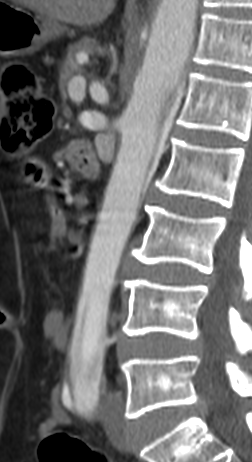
CT angiography of the abdomen, sagittal view.
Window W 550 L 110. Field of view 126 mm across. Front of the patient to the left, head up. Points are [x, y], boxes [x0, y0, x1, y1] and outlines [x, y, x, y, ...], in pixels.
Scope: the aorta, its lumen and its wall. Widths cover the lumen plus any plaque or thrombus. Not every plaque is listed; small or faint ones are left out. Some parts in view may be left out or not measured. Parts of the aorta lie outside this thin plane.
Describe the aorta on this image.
Aorta from the descending thoracic part to the abdominal part outline [153, 0, 195, 0, 183, 92, 115, 268, 106, 307, 97, 400, 92, 410, 71, 410, 62, 394, 71, 380, 70, 351, 78, 306, 91, 244, 122, 145, 115, 122, 128, 109, 126, 87]: dissection, greatest width here about 27 mm. True lumen: outline [162, 0, 195, 0, 191, 47, 181, 75, 159, 98, 163, 104, 144, 180, 153, 172, 141, 184, 120, 251, 104, 332, 99, 338, 84, 327, 85, 308, 72, 358, 91, 244, 122, 145, 115, 124, 132, 102], near 220 HU. False lumen: outline [64, 385, 68, 389, 72, 404, 69, 407, 63, 402]; outline [84, 329, 96, 336, 101, 343, 100, 352, 95, 354, 93, 362, 89, 364, 91, 369, 87, 379, 81, 380, 82, 337, 80, 334]; outline [173, 79, 178, 80, 183, 92, 179, 96, 180, 100, 164, 141, 164, 147, 157, 159, 157, 165, 153, 169, 153, 161, 160, 144, 164, 123, 178, 95, 176, 85, 172, 83, 172, 87, 168, 87]. Non-calcified plaque or thrombus: [138, 67]; [152, 16].